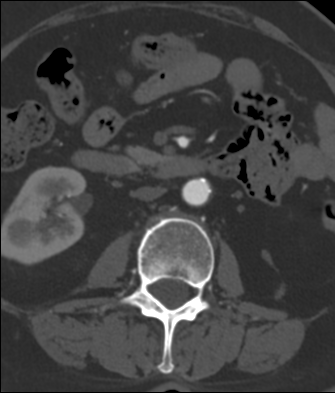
Transverse CT angiogram image through the abdomen.
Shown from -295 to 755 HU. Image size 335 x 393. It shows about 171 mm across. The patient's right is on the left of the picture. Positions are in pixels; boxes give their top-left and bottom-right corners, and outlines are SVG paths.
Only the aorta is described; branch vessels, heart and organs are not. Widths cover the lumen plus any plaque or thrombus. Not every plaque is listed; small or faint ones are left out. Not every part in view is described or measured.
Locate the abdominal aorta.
Outline M193 177H205L214 186L213 196L200 205H190L182 197V187Z.
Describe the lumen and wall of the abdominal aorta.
Contrast-filled lumen: near 480 HU.
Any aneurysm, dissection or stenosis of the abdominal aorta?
Single lumen, without aneurysm or stenosis.
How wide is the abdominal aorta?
17 x 14 mm.